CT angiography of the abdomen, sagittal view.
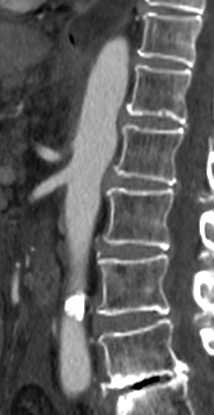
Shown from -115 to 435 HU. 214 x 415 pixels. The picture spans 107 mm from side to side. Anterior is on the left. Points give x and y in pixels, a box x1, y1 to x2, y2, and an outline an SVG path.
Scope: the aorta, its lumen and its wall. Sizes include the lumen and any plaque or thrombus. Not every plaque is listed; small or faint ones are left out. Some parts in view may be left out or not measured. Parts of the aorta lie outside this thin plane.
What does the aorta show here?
Aorta from the diaphragm to the abdominal part outline M111 41H124L126 48L124 94L114 119L116 144L98 181V205L93 216L83 260L74 262L66 217L68 183L63 182V173L74 157L75 138L78 134L91 74L104 47Z: no aneurysm, dissection or stenosis, greatest width here about 20 mm.
Abdominal aorta x1=61 y1=281 x2=89 y2=390: no aneurysm, dissection or stenosis, cut off-center by this plane. Patent lumen: (x=75, y=366). Calcified plaque: (x=80, y=301).